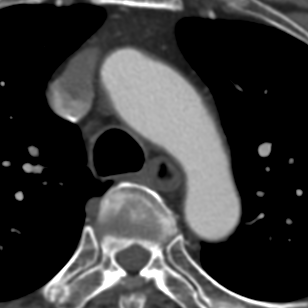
Axial CT angiography image of the upper chest.
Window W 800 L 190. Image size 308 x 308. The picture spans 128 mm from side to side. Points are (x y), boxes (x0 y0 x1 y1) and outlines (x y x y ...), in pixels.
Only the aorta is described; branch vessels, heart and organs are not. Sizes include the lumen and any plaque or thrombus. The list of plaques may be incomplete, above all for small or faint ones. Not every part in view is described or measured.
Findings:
Aortic arch outline (118 49 135 49 153 61 167 65 181 75 198 94 218 133 226 154 235 196 239 201 237 222 226 235 204 238 190 227 185 219 187 174 180 162 162 146 130 127 114 108 101 82 101 66): single lumen, without aneurysm or stenosis, seen along its length, about 29 mm in width. Patent lumen: about 350 HU.
IMPRESSION
No aneurysm, dissection or stenosis here.